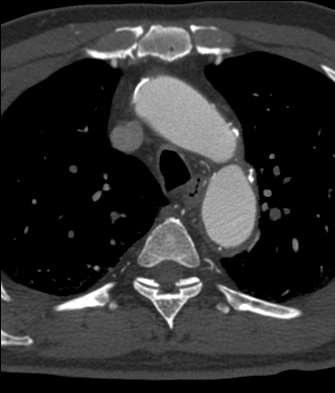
Axial CT angiography image of the upper chest.
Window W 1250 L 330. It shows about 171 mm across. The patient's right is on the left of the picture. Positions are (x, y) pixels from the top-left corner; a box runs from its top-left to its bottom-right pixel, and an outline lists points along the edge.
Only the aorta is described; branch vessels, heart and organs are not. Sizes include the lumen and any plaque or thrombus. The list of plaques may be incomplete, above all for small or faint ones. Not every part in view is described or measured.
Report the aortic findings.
[{"segment": "aortic arch", "location": "outline (159, 76) (173, 77) (204, 98) (215, 100) (239, 127) (240, 140) (231, 160) (253, 173) (254, 221) (248, 241) (234, 251) (219, 252) (202, 234) (203, 201) (215, 161) (178, 146) (127, 105) (134, 84)", "finding": "no aneurysm, dissection or stenosis", "size": "seen along its length, about 28 mm in width", "non-calcified plaque or thrombus": "(213, 244); (231, 249)", "wall calcification": "(137, 88); (236, 132); (251, 179)"}]